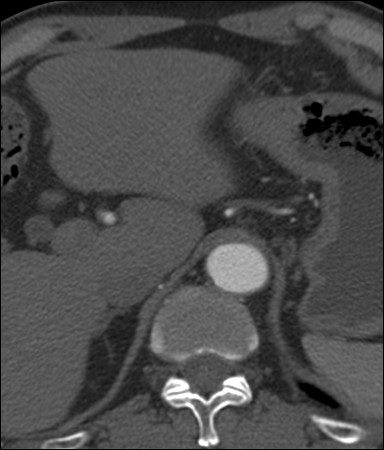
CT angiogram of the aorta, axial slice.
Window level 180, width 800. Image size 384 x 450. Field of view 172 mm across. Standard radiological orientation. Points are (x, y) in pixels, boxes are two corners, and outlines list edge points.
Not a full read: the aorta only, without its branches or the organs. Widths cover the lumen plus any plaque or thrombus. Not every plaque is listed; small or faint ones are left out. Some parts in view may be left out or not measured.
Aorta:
Aorta outline (225, 245) (250, 245) (261, 253) (266, 264) (266, 278) (258, 287) (240, 296) (225, 296) (212, 286) (209, 280) (209, 256) (218, 246): no aneurysm, dissection or stenosis, 27 x 23 mm.
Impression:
No aneurysm, dissection or stenosis here.